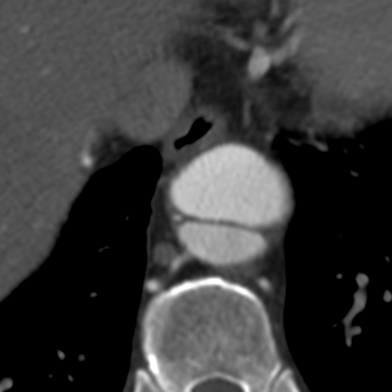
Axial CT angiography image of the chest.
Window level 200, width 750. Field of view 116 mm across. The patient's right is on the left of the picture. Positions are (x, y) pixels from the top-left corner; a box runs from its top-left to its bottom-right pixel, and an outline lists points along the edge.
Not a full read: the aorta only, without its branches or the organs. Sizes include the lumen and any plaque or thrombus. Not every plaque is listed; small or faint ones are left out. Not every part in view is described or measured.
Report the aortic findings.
Descending aorta: (171, 142)-(288, 266)
- finding: dissection
- size: diameter about 35 mm
- true lumen: outline (194, 215) (237, 228) (255, 228) (265, 238) (265, 247) (249, 261) (228, 266) (189, 255) (177, 237) (177, 227) (186, 220) (192, 221), on the posterior side
- false lumen: outline (228, 142) (258, 151) (281, 174) (288, 206) (271, 225) (238, 227) (176, 209) (171, 204) (171, 181) (197, 155), on the anterior side, about 370 HU